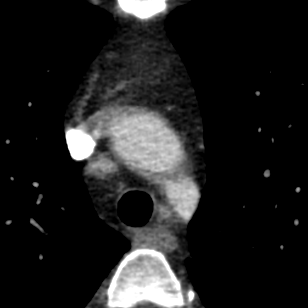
Axial CT image of the upper chest.
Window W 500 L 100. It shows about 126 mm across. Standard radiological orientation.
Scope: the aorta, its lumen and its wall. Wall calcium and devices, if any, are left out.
In view: aortic arch.
IMPRESSION
Contrast-enhanced, arterial phase. The aortic blood measures about 210 HU. Normal aorta.